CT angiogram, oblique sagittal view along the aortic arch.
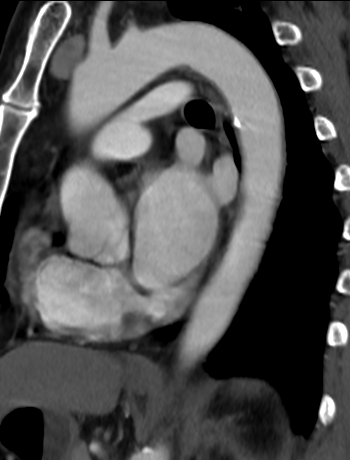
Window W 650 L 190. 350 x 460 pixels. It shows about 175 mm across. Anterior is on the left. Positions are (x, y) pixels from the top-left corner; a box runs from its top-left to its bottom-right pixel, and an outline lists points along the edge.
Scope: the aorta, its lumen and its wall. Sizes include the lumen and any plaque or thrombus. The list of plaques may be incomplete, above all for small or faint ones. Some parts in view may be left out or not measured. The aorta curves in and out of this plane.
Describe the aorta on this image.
Ascending aorta outline (83, 163) (94, 168) (97, 174) (105, 180) (112, 188) (116, 199) (107, 204) (86, 206) (83, 209) (71, 211) (61, 209) (59, 194) (63, 177) (75, 165): not aneurysmal, dissected or narrowed, cut off-center by this plane.
Aorta from the ascending part to the descending thoracic part outline (174, 23) (210, 25) (238, 40) (267, 73) (281, 125) (278, 204) (256, 266) (226, 331) (190, 361) (182, 353) (184, 335) (228, 249) (244, 201) (242, 143) (229, 105) (214, 81) (184, 65) (148, 81) (95, 126) (78, 131) (69, 116) (79, 65) (134, 30): single lumen, without aneurysm or stenosis, greatest width here about 27 mm. Wall calcification: (236, 122).